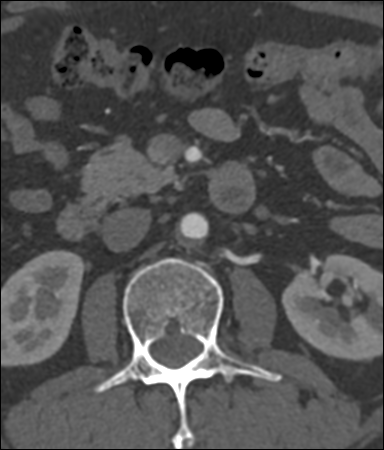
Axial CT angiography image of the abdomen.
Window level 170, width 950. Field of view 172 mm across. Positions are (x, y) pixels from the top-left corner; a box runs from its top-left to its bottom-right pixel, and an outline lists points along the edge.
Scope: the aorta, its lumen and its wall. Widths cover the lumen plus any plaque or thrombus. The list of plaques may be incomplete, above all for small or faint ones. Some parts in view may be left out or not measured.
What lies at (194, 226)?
Contrast-filled lumen of the abdominal aorta.
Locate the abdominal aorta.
(176, 215)-(206, 248).
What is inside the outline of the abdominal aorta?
Contrast-filled lumen: outline (187, 215) (199, 215) (206, 222) (206, 233) (203, 236) (186, 236) (183, 233) (182, 222), along the left anterior wall, near 360 HU. Non-calcified wall material: (190, 242), along the right posterior wall, about 50 HU.
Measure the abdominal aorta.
16 x 14 mm.
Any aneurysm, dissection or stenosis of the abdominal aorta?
Single lumen, without aneurysm or stenosis.